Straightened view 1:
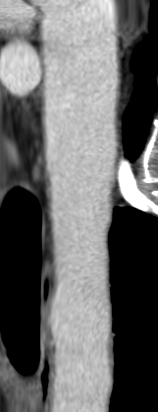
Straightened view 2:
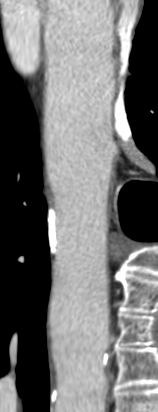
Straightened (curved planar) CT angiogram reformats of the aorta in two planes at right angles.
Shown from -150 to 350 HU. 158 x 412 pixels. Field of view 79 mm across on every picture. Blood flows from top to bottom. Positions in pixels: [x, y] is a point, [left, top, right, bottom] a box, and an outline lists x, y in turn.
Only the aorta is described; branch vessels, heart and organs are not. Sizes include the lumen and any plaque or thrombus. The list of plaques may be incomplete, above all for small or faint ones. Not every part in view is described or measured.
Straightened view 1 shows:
Aorta from the ascending part to the descending thoracic part [31, 0, 117, 411]: mildly dilated in the descending part. Non-calcified plaque or thrombus: [50, 332]; outline [52, 350, 55, 351, 56, 374, 53, 383, 52, 407, 48, 408, 48, 354]; [110, 349].
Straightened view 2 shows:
Aorta from the ascending part to the descending thoracic part [40, 0, 117, 411]: mild dilatation in the descending part, greatest width here about 34 mm. Non-calcified plaque or thrombus: [49, 196]; [108, 371]. Wall calcification: [52, 242]; [54, 396]; [105, 358].
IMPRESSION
Mild dilatation of the descending aorta. Atherosclerosis, with calcified and non-calcified wall material.